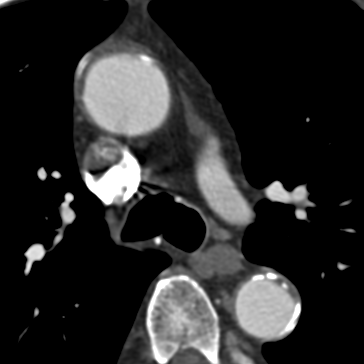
CT angiography of the chest, axial slice.
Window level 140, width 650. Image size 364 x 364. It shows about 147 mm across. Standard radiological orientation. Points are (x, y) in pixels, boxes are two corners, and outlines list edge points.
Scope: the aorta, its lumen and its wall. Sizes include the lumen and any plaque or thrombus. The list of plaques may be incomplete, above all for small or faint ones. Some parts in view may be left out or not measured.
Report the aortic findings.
Ascending aorta: (77, 52)-(168, 133)
- finding: slightly wide (borderline), with no dissection or stenosis
- size: 38 x 32 mm
- contrast-filled lumen: about 290 HU
- wall calcification: (145, 58), on the left anterior side
Descending thoracic aorta: (237, 269)-(301, 336)
- finding: single lumen, without aneurysm or stenosis
- size: diameter about 27 mm
- contrast-filled lumen: outline (265, 279) (281, 287) (294, 304) (291, 315) (277, 336) (249, 333) (237, 316) (240, 289) (247, 282) (262, 282)
- non-calcified wall material: outline (277, 269) (286, 272) (296, 282) (301, 292) (300, 297) (290, 297) (284, 278) (278, 285) (273, 282) (278, 279) (275, 272), on the left anterior side
- wall calcification: (270, 275), on the anterior side; (297, 310), along the left posterior wall